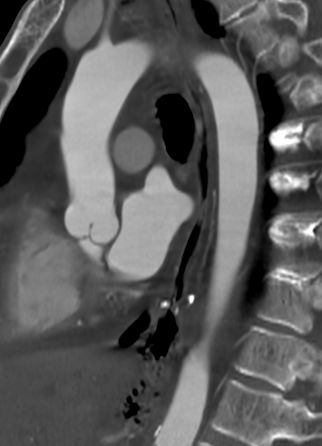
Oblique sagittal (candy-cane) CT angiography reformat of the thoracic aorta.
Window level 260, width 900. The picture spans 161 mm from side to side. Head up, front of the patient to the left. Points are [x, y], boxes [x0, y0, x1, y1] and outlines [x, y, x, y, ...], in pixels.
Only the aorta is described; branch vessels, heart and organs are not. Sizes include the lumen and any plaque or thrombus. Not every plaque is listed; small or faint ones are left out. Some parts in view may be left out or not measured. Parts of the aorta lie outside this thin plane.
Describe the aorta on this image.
Aorta from the ascending part to the arch: outline [125, 43, 143, 46, 148, 57, 107, 135, 106, 152, 114, 191, 72, 199, 61, 147, 64, 93, 68, 92, 86, 53, 101, 45]
- finding: single lumen, without aneurysm or stenosis
- size: greatest width here about 28 mm
Descending aorta: outline [209, 55, 227, 58, 241, 71, 252, 96, 256, 118, 255, 186, 247, 229, 241, 257, 231, 274, 230, 284, 225, 289, 225, 296, 219, 298, 217, 307, 214, 304, 216, 301, 214, 299, 216, 281, 214, 279, 220, 223, 219, 131, 211, 96, 197, 67, 197, 63]
- finding: single lumen, without aneurysm or stenosis
- size: greatest width here about 20 mm
Aorta from the descending thoracic part to the diaphragm: outline [193, 354, 199, 356, 200, 361, 205, 363, 206, 371, 205, 399, 196, 432, 190, 445, 157, 445, 155, 444, 157, 433, 163, 426, 174, 401, 184, 367]
- finding: single lumen, without aneurysm or stenosis
- size: up to about 16 mm wide on this picture